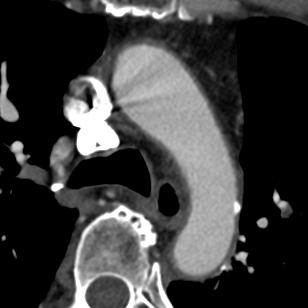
CT angiography of the upper chest, axial slice.
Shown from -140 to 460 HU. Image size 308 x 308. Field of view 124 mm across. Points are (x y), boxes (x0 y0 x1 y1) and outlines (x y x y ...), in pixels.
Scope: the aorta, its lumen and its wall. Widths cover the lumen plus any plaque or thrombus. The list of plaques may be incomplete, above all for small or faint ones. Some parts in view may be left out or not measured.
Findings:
Aortic arch outline (136 46 162 50 187 73 207 105 232 170 233 193 240 210 233 217 230 240 220 262 199 274 186 272 176 258 176 243 193 211 188 175 174 153 124 110 114 88 119 58): not aneurysmal, dissected or narrowed, cut lengthwise, about 28 mm wide. Contrast-filled lumen: near 260 HU. Calcified plaque: (237 208).
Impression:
No aneurysm, dissection or stenosis here. Atherosclerosis, with calcified plaque.